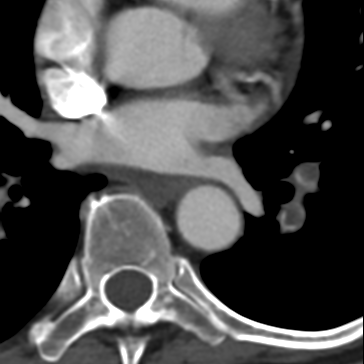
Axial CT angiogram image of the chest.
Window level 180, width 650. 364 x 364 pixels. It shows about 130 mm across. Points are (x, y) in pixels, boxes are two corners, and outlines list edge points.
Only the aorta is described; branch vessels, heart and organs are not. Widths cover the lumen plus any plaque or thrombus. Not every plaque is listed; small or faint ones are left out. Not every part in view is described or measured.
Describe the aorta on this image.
[{"segment": "descending thoracic aorta", "location": "(178, 187)-(239, 248)", "finding": "unremarkable", "size": "measuring 23 by 22 mm", "lumen": "near 280 HU"}]